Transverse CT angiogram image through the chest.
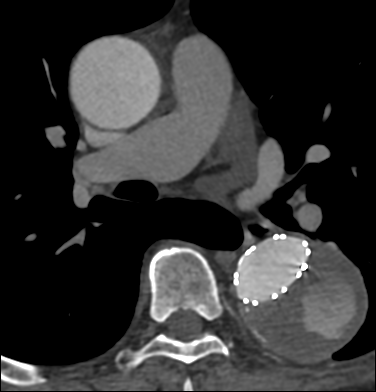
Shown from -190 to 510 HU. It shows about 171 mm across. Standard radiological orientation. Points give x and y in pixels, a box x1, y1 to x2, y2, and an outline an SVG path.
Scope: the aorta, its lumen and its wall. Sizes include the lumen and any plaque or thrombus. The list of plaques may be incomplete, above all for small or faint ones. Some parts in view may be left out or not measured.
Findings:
Ascending aorta x1=72 y1=38 x2=159 y2=128: wider than usual, 42 x 40 mm.
Descending thoracic aorta x1=237 y1=238 x2=366 y2=359: dissected and aneurysmal, diameter about 57 mm. True lumen: outline M289 238H297L303 247L302 260H290L292 264H299L290 284H278L280 293L269 291L270 297L264 301H259L255 297L249 299L247 295L238 296L241 267L256 246L266 239L275 244L276 241H288Z, on the right anterior side. False lumen: outline M342 314H346L347 319L341 321L331 337L316 329H310V324L306 321L308 316H311L312 324L322 323L323 319L332 317H336L337 321Z, on the left posterior side, about 160 HU. Non-calcified wall material: outline M309 241L338 249L356 266L365 285L366 309L356 334L343 347L328 356L299 359L269 347L267 339L248 326L244 311L250 310L247 302L258 305L277 298L301 276V270L312 268L306 263Z, along the left posterior wall, about 40 HU. Bright stent struts ring the lumen.
Conclusion:
Mild dilatation of the ascending aorta. Aneurysm with dissection of the descending thoracic aorta. The ascending aorta is spared here and on the rest of the scan: Stanford type B.